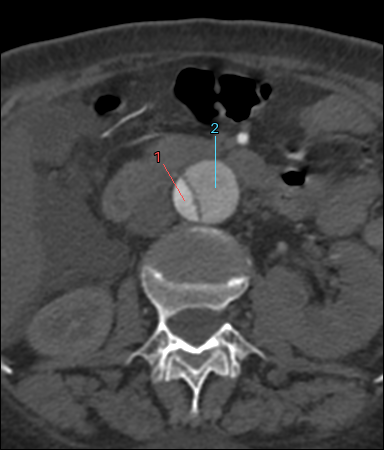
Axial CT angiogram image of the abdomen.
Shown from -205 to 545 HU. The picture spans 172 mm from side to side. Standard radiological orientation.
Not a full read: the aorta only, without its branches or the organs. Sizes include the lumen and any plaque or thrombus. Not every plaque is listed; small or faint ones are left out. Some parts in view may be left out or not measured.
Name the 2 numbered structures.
1. True lumen of the abdominal aorta.
2. False lumen of the abdominal aorta.
Dissection of the abdominal aorta.